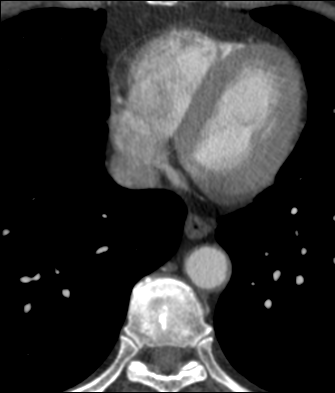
Transverse CT angiogram image through the chest.
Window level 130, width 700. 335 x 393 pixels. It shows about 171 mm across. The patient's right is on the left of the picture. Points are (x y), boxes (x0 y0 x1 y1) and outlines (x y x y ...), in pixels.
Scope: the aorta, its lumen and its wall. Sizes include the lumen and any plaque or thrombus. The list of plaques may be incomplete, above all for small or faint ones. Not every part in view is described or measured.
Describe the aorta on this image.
Descending thoracic aorta (186 248 226 287): not aneurysmal, dissected or narrowed, 21 x 20 mm.